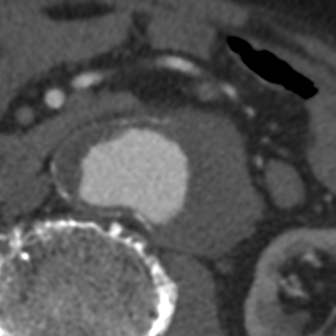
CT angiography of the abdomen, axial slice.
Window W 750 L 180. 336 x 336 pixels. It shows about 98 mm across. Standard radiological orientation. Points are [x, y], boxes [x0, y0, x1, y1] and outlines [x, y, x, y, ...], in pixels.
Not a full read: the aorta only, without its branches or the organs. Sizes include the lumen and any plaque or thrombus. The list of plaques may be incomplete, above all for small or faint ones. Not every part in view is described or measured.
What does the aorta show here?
[{"segment": "abdominal aorta", "location": "[52, 113, 248, 247]", "finding": "aneurysm", "size": "short axis about 37 mm (oblique cut)", "contrast-filled lumen": "outline [128, 129, 156, 131, 172, 140, 186, 157, 184, 201, 165, 222, 142, 222, 131, 206, 90, 204, 79, 196, 84, 176, 82, 161, 91, 148], on the right side", "non-calcified wall material": "[71, 159], along the right wall; [215, 206], along the left wall"}]